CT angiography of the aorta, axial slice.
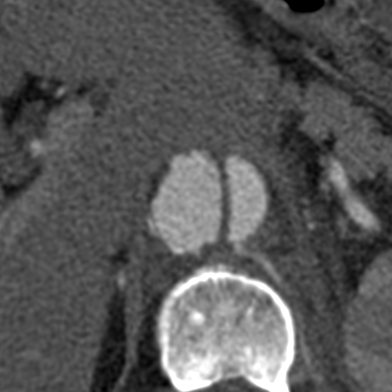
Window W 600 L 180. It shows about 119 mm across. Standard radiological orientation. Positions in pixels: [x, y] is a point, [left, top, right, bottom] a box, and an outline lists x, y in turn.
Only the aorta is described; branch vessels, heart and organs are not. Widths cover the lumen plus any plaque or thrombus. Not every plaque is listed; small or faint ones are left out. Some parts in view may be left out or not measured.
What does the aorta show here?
Aorta: outline [200, 144, 222, 144, 242, 153, 265, 182, 265, 218, 237, 252, 222, 256, 174, 252, 146, 226, 146, 213, 151, 209, 164, 169, 180, 153]
- finding: dissection
- size: about 35 mm across
- true lumen: outline [233, 155, 254, 167, 265, 194, 263, 217, 254, 231, 238, 242, 229, 236, 233, 211, 226, 160], on the left side
- false lumen: outline [193, 151, 202, 153, 214, 165, 221, 187, 216, 238, 211, 243, 202, 243, 197, 252, 168, 242, 153, 218, 153, 200, 173, 169, 171, 162, 178, 155, 189, 157], on the right side, near 240 HU
- non-calcified plaque or thrombus: outline [200, 144, 222, 144, 235, 150, 225, 160, 230, 210, 227, 240, 234, 242, 234, 251, 222, 256, 198, 254, 203, 244, 211, 244, 217, 238, 222, 215, 219, 173, 215, 164, 196, 150], about 50 HU